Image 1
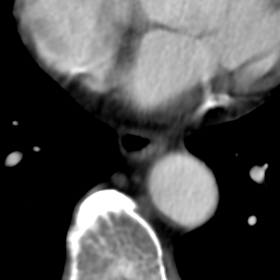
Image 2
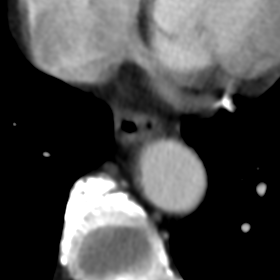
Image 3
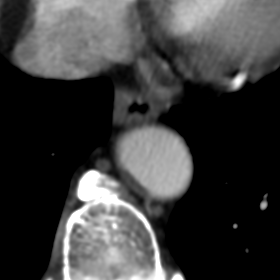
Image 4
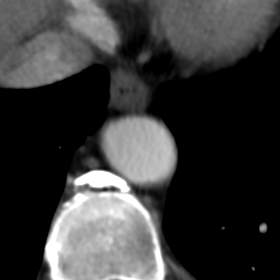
CT angiogram of the aorta, axial stack going downward.
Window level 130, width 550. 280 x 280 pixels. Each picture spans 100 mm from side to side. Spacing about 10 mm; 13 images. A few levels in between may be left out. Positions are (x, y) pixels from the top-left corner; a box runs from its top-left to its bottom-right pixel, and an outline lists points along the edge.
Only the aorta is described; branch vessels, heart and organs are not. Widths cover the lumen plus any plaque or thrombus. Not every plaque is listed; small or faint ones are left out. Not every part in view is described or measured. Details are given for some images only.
Image 1. Descending aorta outline (169, 154) (196, 158) (215, 184) (215, 207) (194, 226) (177, 226) (164, 221) (150, 194) (150, 173): single lumen, without aneurysm or stenosis, measuring 27 by 23 mm.
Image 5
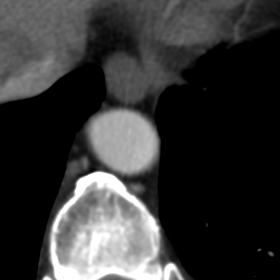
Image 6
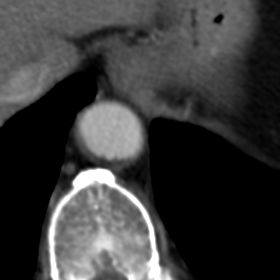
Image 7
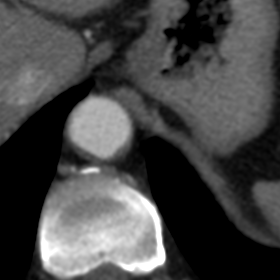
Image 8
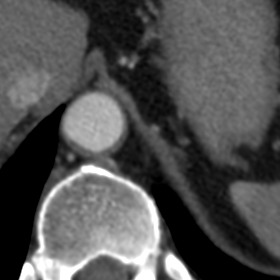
Image 6. Aorta outline (100, 103) (117, 103) (128, 109) (140, 126) (140, 147) (119, 164) (103, 164) (89, 159) (75, 137) (79, 115): no aneurysm, dissection or stenosis, diameter about 23 mm. Non-calcified plaque or thrombus: (92, 155), along the right posterior wall; (116, 161), on the posterior side.
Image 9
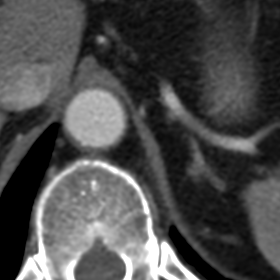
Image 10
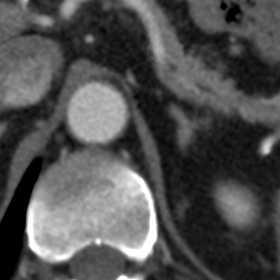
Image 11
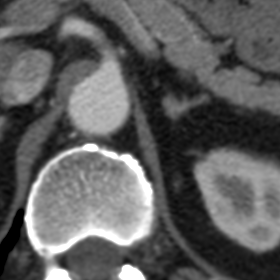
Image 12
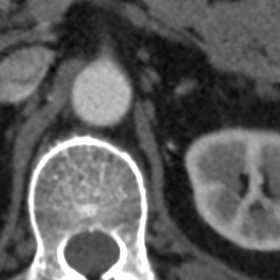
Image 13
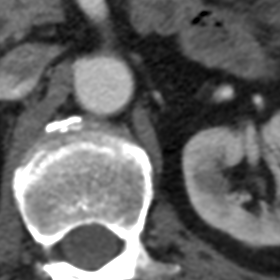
Image 11. Aorta outline (105, 66) (115, 66) (119, 70) (127, 93) (127, 113) (115, 129) (98, 134) (84, 131) (73, 122) (70, 96) (85, 77): single lumen, without aneurysm or stenosis, measuring 25 by 20 mm.
Conclusion:
No aneurysm, dissection or stenosis on these images. Non-calcified plaque or thrombus.